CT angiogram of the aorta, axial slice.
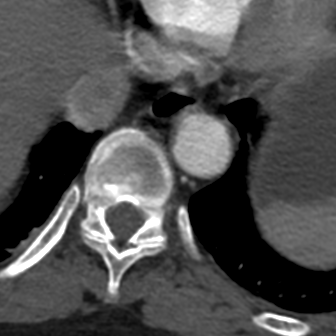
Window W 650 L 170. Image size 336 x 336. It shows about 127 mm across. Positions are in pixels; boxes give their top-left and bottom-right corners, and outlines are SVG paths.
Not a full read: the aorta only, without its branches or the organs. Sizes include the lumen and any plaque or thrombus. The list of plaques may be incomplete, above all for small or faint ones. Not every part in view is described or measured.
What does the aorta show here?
Aorta outline M186 115L212 117L226 129L229 155L219 172L199 176L187 171L177 161L174 155L175 137Z: single lumen, without aneurysm or stenosis, measuring 24 by 21 mm.